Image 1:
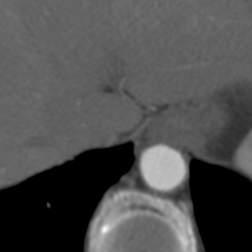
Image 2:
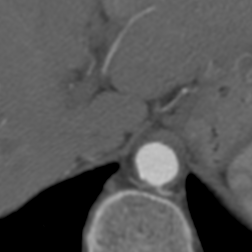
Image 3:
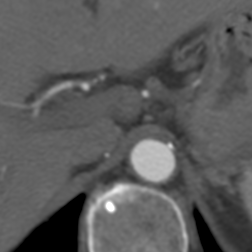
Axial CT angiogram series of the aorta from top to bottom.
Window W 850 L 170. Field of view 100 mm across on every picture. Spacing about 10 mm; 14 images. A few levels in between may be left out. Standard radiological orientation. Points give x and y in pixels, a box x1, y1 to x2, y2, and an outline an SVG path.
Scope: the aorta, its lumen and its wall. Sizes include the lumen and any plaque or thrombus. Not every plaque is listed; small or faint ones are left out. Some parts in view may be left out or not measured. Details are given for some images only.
Image 3. Aorta outline M142 140L169 141L173 145L175 167L166 179L146 181L134 169L130 153Z: not aneurysmal, dissected or narrowed, 18 x 17 mm.
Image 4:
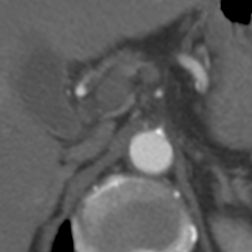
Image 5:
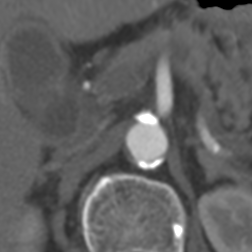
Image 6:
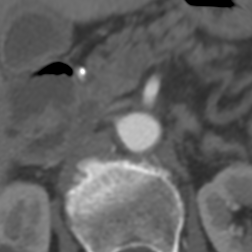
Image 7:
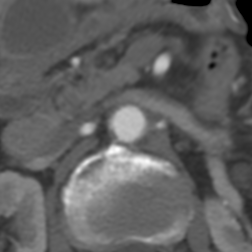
Image 6. Abdominal aorta outline M133 112H145L160 125V134L155 143L141 152L130 150L117 135L115 128L118 118Z: not aneurysmal, dissected or narrowed, diameter about 17 mm.
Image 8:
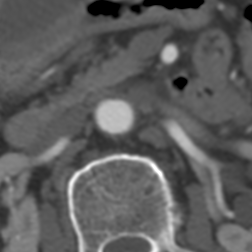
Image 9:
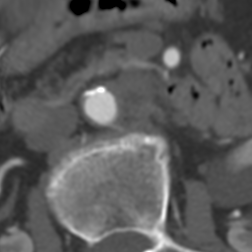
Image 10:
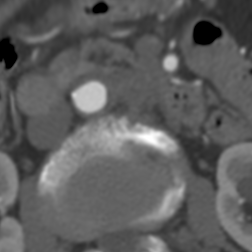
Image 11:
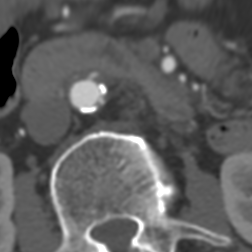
Image 10. Abdominal aorta outline M90 80H96L109 89V103L97 111H81L73 101V92Z: single lumen, without aneurysm or stenosis, measuring 15 by 12 mm.
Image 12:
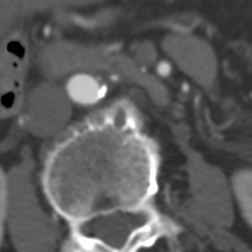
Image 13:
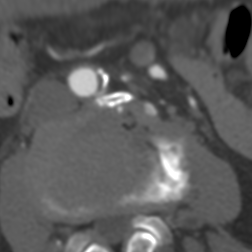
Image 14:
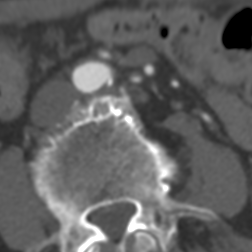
Image 13. Abdominal aorta outline M80 67L98 70L106 78L104 88L95 96L77 95L69 87L68 75Z: no aneurysm, dissection or stenosis, about 12 mm wide, cut at a slant.
Impression:
No aneurysm, dissection or stenosis on these images. Atherosclerosis, with aortic wall calcification.